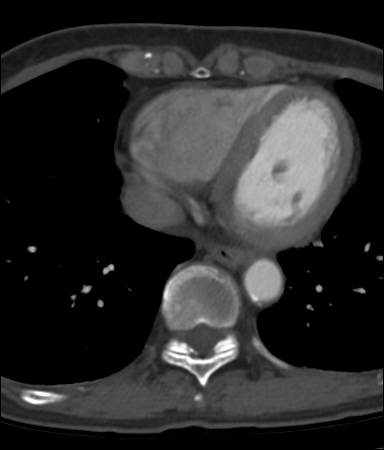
Axial CT angiography image of the aorta.
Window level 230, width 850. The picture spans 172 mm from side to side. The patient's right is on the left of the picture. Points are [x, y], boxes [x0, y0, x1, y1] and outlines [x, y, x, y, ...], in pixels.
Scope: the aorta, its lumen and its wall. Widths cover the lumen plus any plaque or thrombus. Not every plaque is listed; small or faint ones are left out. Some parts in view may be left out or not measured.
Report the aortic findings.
Aorta: [245, 260, 281, 303]
- finding: no aneurysm, dissection or stenosis
- size: measuring 20 by 16 mm
- patent lumen: near 360 HU
- calcified plaque: [255, 298], on the right posterior side